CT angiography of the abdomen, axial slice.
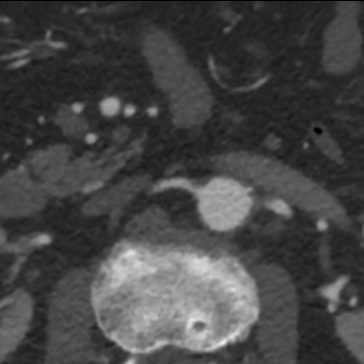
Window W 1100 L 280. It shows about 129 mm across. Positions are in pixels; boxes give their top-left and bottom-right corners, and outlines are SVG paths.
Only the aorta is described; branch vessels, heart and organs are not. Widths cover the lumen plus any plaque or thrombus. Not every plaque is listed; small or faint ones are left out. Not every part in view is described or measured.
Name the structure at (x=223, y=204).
Patent lumen of the abdominal aorta.
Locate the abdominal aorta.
Outline M215 177L232 179L254 189L248 214L231 229H211L198 208V193Z.
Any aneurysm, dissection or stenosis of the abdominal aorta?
Not aneurysmal, dissected or narrowed.
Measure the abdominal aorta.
20 x 18 mm.
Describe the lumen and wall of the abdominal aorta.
Patent lumen: about 410 HU.